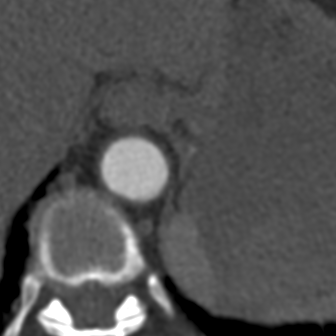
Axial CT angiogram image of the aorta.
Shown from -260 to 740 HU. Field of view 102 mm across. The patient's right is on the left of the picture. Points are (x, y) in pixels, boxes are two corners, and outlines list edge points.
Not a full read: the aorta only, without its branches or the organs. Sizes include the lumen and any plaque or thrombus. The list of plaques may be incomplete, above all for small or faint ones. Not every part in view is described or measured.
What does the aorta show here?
Aorta outline (127, 137) (149, 142) (165, 160) (165, 183) (150, 198) (118, 194) (102, 178) (104, 154) (113, 142): normal, diameter about 19 mm. Lumen: about 440 HU.